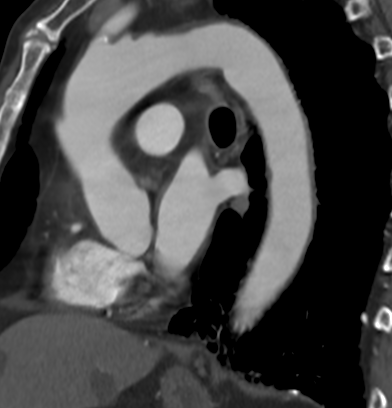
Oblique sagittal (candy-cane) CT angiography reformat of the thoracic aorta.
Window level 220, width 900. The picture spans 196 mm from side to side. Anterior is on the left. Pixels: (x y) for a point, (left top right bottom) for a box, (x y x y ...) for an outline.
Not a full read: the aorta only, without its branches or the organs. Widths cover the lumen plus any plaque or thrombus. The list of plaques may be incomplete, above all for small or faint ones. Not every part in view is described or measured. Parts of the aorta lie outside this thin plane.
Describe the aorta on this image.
Aorta from the ascending part to the descending thoracic part outline (217 23 247 30 275 58 301 115 310 185 310 227 297 262 243 328 240 301 271 224 272 173 259 121 222 68 177 72 114 123 111 149 133 184 82 184 56 131 68 81 96 35 119 30 108 39 137 40): single lumen, without dissection or stenosis; this cut does not show the true width, up to about 34 mm wide on this picture.